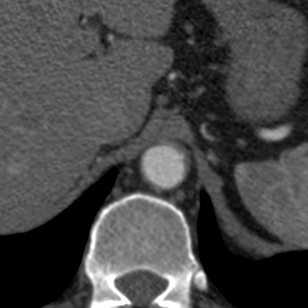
CT angiography of the aorta, axial slice.
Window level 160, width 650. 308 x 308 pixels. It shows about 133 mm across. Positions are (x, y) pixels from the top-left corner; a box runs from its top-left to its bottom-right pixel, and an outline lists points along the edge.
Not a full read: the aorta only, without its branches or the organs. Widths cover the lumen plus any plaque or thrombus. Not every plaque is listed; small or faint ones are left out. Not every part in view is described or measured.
FINDINGS
Aorta (143, 142)-(189, 186): no aneurysm, dissection or stenosis, about 20 mm across. Lumen: outline (164, 146) (181, 155) (183, 164) (181, 177) (169, 186) (153, 182) (147, 176) (143, 164) (148, 150), about 250 HU. Non-calcified plaque or thrombus: outline (164, 142) (176, 142) (186, 150) (189, 155) (189, 168) (186, 171) (181, 160) (182, 155) (170, 146) (165, 146), on the left anterior side, about 80 HU.
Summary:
No aneurysm, dissection or stenosis here. Atherosclerosis, with non-calcified plaque or thrombus.